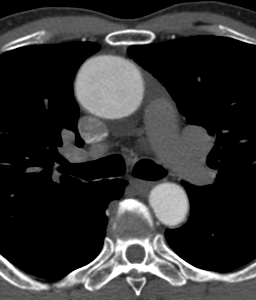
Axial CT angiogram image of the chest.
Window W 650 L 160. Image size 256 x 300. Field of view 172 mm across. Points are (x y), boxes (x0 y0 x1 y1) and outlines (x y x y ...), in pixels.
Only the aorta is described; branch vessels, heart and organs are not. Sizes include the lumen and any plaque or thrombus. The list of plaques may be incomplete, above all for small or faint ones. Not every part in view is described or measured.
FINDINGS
Ascending aorta outline (99 55 118 56 128 60 138 68 141 74 143 80 143 95 140 104 133 112 126 116 119 118 103 118 97 116 86 110 75 94 75 82 82 65 88 59): aneurysmal dilatation, 47 x 43 mm. Patent lumen: near 260 HU.
Descending aorta outline (164 182 178 185 184 191 187 198 188 217 178 227 169 227 162 223 155 215 148 201 150 191 156 185): single lumen, without aneurysm or stenosis, about 25 mm wide, cut at a slant. Patent lumen: near 320 HU.
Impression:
Aneurysm of the ascending aorta.